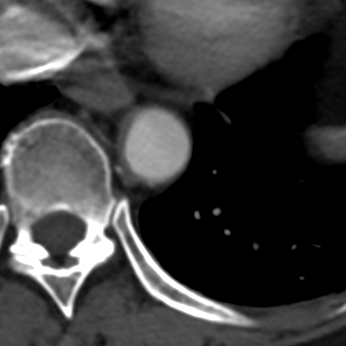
CT angiography of the aorta, axial slice.
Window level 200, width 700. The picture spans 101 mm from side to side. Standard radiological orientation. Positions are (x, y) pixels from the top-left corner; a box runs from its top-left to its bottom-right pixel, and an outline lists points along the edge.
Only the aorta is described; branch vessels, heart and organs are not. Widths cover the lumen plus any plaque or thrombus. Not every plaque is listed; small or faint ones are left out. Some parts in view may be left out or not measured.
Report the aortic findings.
Aorta (116, 105)-(189, 184): not aneurysmal, dissected or narrowed, about 22 mm across. Lumen: outline (146, 112) (168, 116) (177, 123) (186, 142) (180, 165) (158, 178) (144, 177) (128, 159) (130, 131), about 290 HU. Non-calcified plaque or thrombus: outline (144, 105) (172, 109) (184, 121) (189, 136) (185, 137) (168, 115) (146, 111) (127, 137) (127, 159) (132, 168) (127, 171) (116, 156) (116, 138) (123, 122), on the right anterior side.